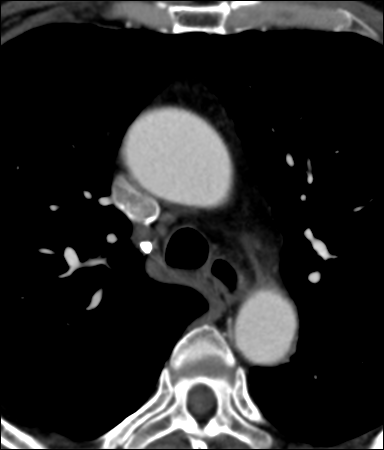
Transverse CT angiography image through the chest.
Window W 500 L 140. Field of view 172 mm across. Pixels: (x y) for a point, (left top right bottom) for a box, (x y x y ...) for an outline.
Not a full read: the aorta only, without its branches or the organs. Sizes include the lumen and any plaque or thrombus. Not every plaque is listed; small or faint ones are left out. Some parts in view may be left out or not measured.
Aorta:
Ascending aorta outline (165 110 183 111 199 119 216 135 224 147 228 160 227 188 224 195 215 203 199 204 171 200 150 191 134 175 128 163 129 134 143 117): borderline in width, below aneurysm size; no dissection or stenosis, short axis about 38 mm (oblique cut).
Descending aorta outline (258 293 278 296 288 304 294 319 293 333 287 348 274 360 266 362 251 359 237 344 237 321 240 312): single lumen, without aneurysm or stenosis, about 26 mm wide, cut at a slant.
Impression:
Borderline calibre of the ascending aorta.